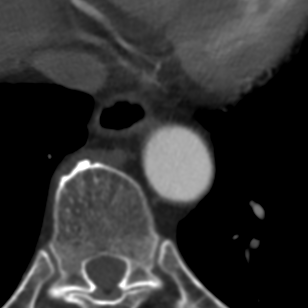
Axial CT angiogram image of the chest.
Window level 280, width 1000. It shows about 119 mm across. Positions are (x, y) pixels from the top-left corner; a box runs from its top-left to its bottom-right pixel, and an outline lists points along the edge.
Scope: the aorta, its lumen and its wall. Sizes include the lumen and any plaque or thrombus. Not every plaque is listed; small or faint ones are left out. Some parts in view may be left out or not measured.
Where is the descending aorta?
Outline (162, 127) (189, 129) (200, 138) (207, 150) (210, 178) (207, 186) (194, 199) (177, 201) (162, 196) (145, 174) (145, 147) (151, 136).
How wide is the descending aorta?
About 26 mm wide, cut at a slant.
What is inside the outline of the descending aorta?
Lumen: near 450 HU.
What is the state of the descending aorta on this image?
Unremarkable.